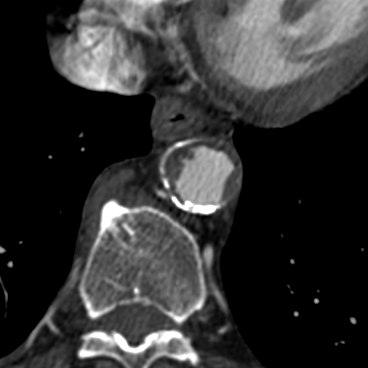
CT angiogram of the aorta, axial slice.
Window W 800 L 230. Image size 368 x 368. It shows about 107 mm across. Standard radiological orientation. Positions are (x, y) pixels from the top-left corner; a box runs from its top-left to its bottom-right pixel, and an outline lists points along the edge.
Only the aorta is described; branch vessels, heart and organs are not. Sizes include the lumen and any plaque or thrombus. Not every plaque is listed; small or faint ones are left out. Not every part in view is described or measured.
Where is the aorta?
(160, 135)-(240, 214).
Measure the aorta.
24 x 23 mm.
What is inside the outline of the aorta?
Patent lumen: (203, 178), taking 45% of the vessel's area. Wall thickening: outline (207, 135) (216, 135) (237, 156) (237, 163) (229, 161) (221, 150) (216, 152) (200, 145) (193, 159) (182, 161) (182, 173) (171, 185) (167, 165) (174, 151), on the anterior side; outline (236, 166) (240, 168) (237, 196) (225, 205) (220, 202) (222, 184), on the left side. Wall calcification: (179, 144), along the right anterior wall; (209, 209), on the posterior side.
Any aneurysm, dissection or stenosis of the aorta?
Non-enhancing wall thickening beside the lumen.